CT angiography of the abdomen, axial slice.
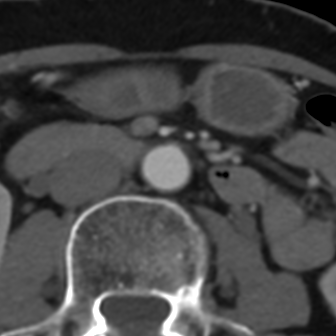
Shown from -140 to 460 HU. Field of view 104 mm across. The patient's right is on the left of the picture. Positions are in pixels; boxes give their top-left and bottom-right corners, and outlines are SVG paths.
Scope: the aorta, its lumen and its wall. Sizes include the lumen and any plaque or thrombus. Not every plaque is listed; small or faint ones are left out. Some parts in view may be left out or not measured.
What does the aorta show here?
[{"segment": "abdominal aorta", "location": "outline M162 145H175L187 159V176L175 188H158L144 176L146 155Z", "finding": "single lumen, without aneurysm or stenosis", "size": "measuring 14 by 14 mm", "contrast-filled lumen": "near 240 HU"}]